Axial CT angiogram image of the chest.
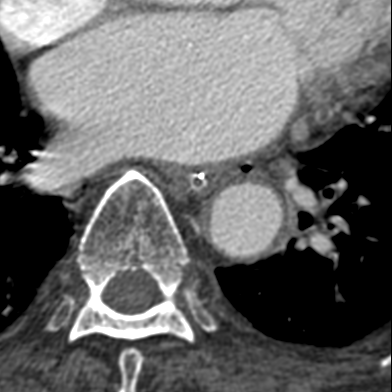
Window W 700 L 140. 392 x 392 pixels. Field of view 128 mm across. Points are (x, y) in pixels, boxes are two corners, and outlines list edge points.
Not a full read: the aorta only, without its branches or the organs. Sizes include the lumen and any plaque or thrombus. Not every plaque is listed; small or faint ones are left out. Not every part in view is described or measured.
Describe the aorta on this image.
[{"segment": "descending thoracic aorta", "location": "(199, 176)-(286, 263)", "finding": "not aneurysmal, dissected or narrowed", "size": "about 29 mm across", "patent lumen": "outline (247, 182) (270, 189) (276, 196) (282, 218) (265, 249) (253, 255) (230, 255) (212, 241) (212, 207) (223, 190)", "non-calcified wall material": "outline (235, 176) (247, 176) (248, 181) (223, 189) (211, 207) (211, 243) (225, 251) (225, 256) (220, 257) (201, 234) (199, 212) (212, 188), on the right side; outline (280, 227) (284, 228) (284, 235) (272, 253) (251, 263) (231, 261) (232, 256) (253, 256) (266, 250), along the left posterior wall"}]